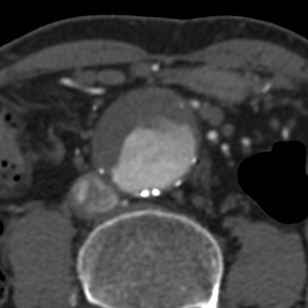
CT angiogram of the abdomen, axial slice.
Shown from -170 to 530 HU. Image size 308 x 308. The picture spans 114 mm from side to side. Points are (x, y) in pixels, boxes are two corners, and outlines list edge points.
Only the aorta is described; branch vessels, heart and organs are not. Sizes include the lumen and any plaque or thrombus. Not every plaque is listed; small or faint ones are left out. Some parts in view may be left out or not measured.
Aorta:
Abdominal aorta (95, 88)-(202, 197): aneurysmal dilatation, about 40 mm across. Lumen: outline (136, 130) (170, 133) (174, 139) (177, 133) (184, 131) (191, 135) (193, 152) (188, 168) (179, 181) (134, 193) (125, 190) (113, 179) (113, 170) (120, 163) (125, 140), on the posterior side, about 260 HU. Non-calcified wall material: outline (144, 88) (169, 92) (191, 108) (200, 126) (202, 148) (194, 149) (194, 139) (183, 125) (174, 134) (136, 129) (124, 140) (119, 163) (112, 170) (112, 180) (109, 181) (98, 164) (95, 150) (98, 123) (117, 99) (123, 97) (126, 101) (137, 101) (142, 98) (140, 91), on the anterior side; (170, 188), on the left posterior side; (186, 175), on the left posterior side. Calcified plaque: (155, 192), along the posterior wall.
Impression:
Aneurysm of the abdominal aorta. Calcified and non-calcified wall material.